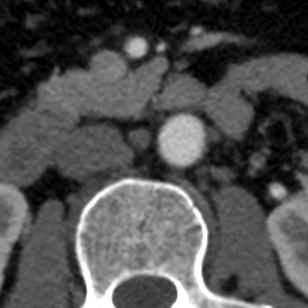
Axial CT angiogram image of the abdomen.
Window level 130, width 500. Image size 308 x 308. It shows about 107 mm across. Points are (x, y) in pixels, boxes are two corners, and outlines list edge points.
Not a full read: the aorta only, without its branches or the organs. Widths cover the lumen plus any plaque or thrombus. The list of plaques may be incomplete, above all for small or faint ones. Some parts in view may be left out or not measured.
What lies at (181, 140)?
Lumen of the abdominal aorta.
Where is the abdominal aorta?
(161, 116)-(202, 163).
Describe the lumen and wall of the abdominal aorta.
Lumen: about 240 HU.
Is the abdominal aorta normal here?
Unremarkable.
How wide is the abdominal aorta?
Measuring 18 by 15 mm.